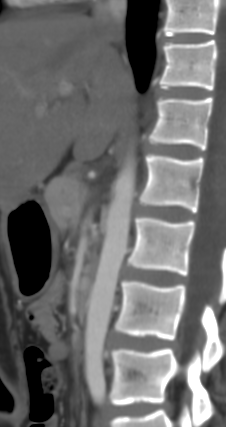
Sagittal CT angiogram reformat of the abdominal aorta.
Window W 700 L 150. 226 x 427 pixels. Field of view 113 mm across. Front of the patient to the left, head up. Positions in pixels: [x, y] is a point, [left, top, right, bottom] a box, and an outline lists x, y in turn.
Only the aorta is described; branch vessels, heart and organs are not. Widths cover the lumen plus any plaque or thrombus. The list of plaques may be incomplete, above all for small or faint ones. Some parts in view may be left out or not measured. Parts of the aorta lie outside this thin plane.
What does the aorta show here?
Abdominal aorta outline [126, 166, 131, 166, 133, 171, 133, 190, 128, 215, 126, 249, 116, 273, 111, 309, 102, 344, 100, 360, 103, 381, 88, 381, 85, 337, 89, 299, 103, 251, 109, 209, 116, 197, 116, 183]: single lumen, without aneurysm or stenosis, up to about 12 mm wide on this picture.